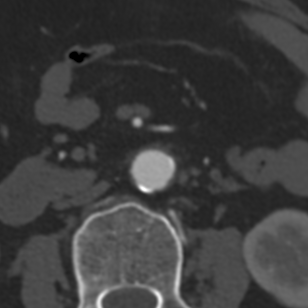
Transverse CT angiogram image through the abdomen.
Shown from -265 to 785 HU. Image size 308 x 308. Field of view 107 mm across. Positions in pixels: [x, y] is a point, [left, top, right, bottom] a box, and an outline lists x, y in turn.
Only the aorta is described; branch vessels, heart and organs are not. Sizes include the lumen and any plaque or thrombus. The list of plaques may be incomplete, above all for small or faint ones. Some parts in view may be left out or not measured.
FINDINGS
Abdominal aorta [127, 146, 175, 192]: not aneurysmal, dissected or narrowed, about 17 mm across. Contrast-filled lumen: [151, 168], near 400 HU. Wall calcification: [143, 188], along the posterior wall.
Conclusion:
No aneurysm, dissection or stenosis here. Atherosclerosis, with aortic wall calcification.